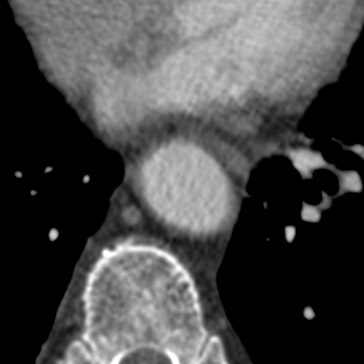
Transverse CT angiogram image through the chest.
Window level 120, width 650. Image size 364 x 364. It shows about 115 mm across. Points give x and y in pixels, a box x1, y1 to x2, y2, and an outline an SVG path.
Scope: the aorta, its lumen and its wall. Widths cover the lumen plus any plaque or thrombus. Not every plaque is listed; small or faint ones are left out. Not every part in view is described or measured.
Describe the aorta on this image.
Descending thoracic aorta: outline M172 140L194 142L219 165L228 180L230 212L215 229L192 232L168 223L142 193L140 165L157 148Z
- finding: no aneurysm, dissection or stenosis
- size: short axis about 25 mm (oblique cut)